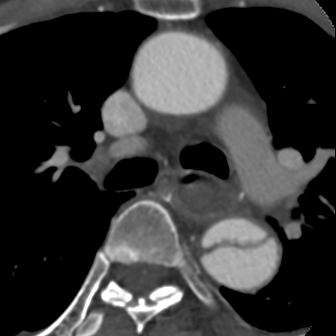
Transverse CT angiography image through the chest.
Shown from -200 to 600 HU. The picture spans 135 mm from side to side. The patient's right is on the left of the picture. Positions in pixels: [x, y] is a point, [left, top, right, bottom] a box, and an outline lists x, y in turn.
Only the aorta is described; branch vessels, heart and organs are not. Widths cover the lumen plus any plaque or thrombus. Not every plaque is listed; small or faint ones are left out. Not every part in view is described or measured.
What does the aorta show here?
Ascending aorta: outline [162, 33, 193, 35, 209, 43, 220, 54, 225, 64, 225, 85, 213, 104, 196, 112, 157, 111, 135, 94, 133, 69, 140, 50]
- finding: not aneurysmal, dissected or narrowed
- size: about 32 mm wide, cut at a slant
Descending aorta: outline [227, 219, 251, 222, 275, 243, 275, 268, 258, 285, 250, 288, 231, 287, 219, 281, 204, 265, 204, 237, 216, 224]
- finding: dissection
- size: 30 x 27 mm
- true lumen: outline [227, 219, 251, 222, 265, 236, 256, 243, 222, 240, 204, 246, 205, 235, 216, 224], on the anterior side
- false lumen: [241, 267], on the posterior side, about 340 HU
The ascending aorta is spared here and on the rest of the scan: Stanford type B.